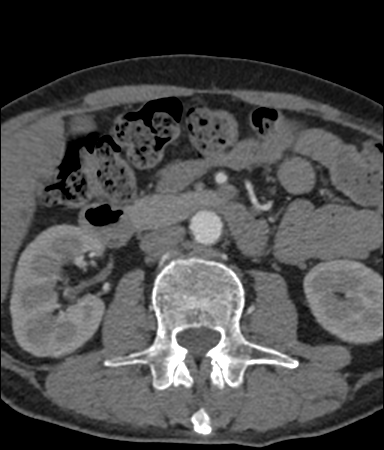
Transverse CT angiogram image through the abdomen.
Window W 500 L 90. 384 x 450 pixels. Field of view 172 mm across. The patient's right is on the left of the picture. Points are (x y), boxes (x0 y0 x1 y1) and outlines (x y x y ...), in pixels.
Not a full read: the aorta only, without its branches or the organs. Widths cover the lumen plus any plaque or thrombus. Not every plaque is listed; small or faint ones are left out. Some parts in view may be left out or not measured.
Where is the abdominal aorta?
(191 212 221 243).
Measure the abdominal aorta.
15 x 14 mm.
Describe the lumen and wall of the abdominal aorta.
Contrast-filled lumen: near 200 HU.
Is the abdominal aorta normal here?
Not aneurysmal, dissected or narrowed.